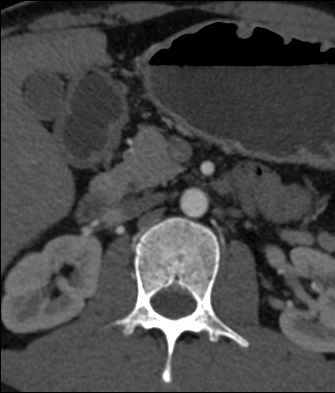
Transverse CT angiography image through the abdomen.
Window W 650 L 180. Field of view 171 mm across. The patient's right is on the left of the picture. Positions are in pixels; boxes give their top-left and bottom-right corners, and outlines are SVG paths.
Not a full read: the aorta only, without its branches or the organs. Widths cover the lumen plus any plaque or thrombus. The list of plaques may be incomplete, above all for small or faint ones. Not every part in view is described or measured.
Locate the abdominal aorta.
x1=182 y1=190 x2=206 y2=215.
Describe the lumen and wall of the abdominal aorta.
Patent lumen: about 260 HU.
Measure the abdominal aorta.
14 x 13 mm.
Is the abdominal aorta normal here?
Unremarkable.